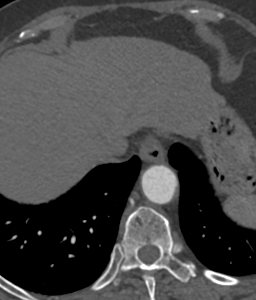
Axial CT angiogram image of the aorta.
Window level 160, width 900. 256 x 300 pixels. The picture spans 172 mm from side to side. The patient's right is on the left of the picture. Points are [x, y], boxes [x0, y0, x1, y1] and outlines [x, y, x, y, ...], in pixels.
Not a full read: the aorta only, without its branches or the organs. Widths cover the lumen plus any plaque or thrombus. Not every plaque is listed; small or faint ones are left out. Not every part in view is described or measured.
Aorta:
Aorta outline [152, 166, 164, 166, 174, 174, 178, 184, 178, 195, 174, 199, 158, 203, 150, 200, 144, 193, 142, 176]: single lumen, without aneurysm or stenosis, diameter about 25 mm. Non-calcified wall material: [176, 193], on the left posterior side, about 60 HU.
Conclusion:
No aneurysm, dissection or stenosis here. Atherosclerosis, with non-calcified plaque or thrombus.